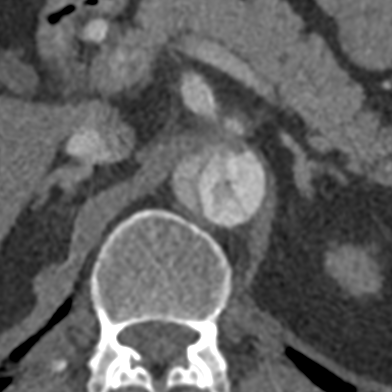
Axial CT angiogram image of the aorta.
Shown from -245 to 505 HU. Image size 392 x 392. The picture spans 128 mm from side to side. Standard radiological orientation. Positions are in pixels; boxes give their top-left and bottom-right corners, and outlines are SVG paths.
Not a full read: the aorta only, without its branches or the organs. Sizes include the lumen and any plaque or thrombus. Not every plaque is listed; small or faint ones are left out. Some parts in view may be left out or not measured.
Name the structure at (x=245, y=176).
False lumen of the aorta.
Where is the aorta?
x1=175 y1=152 x2=264 y2=225.
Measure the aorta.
Measuring 30 by 24 mm.
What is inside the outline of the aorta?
True lumen: (x=185, y=193), on the right side; (x=189, y=170), on the right anterior side. False lumen: (x=245, y=176), on the left side, about 280 HU.
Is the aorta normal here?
Dissected, with a true and a false lumen.